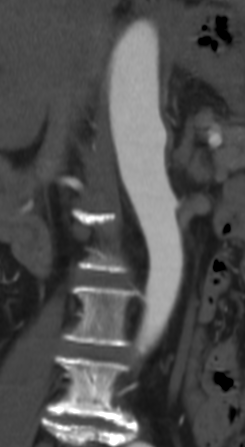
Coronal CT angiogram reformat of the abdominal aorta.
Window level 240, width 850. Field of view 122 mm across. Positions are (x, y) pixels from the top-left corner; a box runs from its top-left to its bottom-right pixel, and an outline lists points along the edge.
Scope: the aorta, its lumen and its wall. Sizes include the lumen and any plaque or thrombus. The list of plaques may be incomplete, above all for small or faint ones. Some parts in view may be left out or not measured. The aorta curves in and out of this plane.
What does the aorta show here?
Aorta from the diaphragm to the abdominal part outline (135, 23) (147, 23) (155, 34) (157, 109) (165, 131) (162, 157) (166, 179) (176, 201) (174, 219) (181, 251) (180, 277) (172, 306) (160, 331) (145, 347) (138, 347) (138, 344) (147, 308) (150, 251) (120, 171) (110, 110) (112, 57) (118, 43): not aneurysmal, dissected or narrowed, up to about 25 mm wide on this picture.